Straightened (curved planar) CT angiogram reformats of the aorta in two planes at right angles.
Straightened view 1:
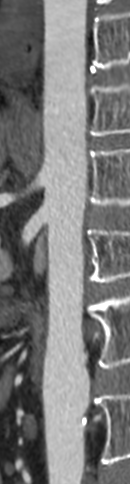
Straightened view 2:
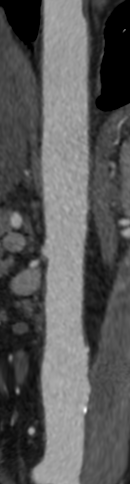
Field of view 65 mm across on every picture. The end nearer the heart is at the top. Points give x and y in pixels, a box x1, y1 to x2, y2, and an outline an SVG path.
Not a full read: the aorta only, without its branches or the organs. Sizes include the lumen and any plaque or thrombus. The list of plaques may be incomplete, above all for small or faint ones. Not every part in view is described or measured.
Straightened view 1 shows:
Aorta from the descending thoracic part to the abdominal part x1=41 y1=0 x2=88 y2=483: single lumen, without aneurysm or stenosis, up to about 22 mm wide on this picture. Wall calcification: (x=84, y=421).
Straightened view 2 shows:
Aorta from the descending thoracic part to the abdominal part x1=33 y1=0 x2=89 y2=483: not aneurysmal, dissected or narrowed, up to about 23 mm wide on this picture. Non-calcified plaque or thrombus: (x=84, y=10). Wall calcification: (x=84, y=410).
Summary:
No aneurysm, dissection or stenosis here. Atherosclerosis, with calcified and non-calcified wall material.